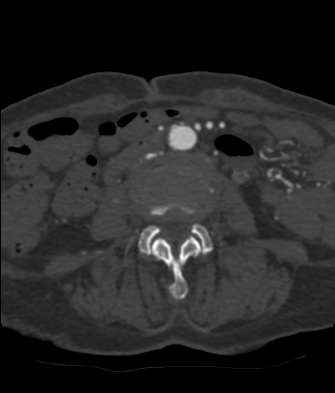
CT angiogram of the abdomen, axial slice.
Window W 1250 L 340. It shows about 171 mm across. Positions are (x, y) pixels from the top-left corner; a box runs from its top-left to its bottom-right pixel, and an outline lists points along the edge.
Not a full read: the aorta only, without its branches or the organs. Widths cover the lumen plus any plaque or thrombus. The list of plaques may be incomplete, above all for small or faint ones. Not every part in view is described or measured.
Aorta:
Abdominal aorta (170, 126)-(194, 148): not aneurysmal, dissected or narrowed, 14 x 12 mm.
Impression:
No aneurysm, dissection or stenosis here.